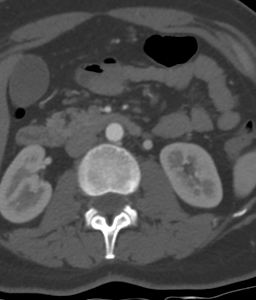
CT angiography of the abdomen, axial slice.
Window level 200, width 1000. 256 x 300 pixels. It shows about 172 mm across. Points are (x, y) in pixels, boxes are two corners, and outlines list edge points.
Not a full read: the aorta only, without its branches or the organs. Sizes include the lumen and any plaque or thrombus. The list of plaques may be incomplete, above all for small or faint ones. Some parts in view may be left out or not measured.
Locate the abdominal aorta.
Outline (112, 124) (117, 124) (121, 128) (121, 135) (117, 139) (111, 139) (107, 136) (107, 128).
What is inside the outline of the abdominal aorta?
Patent lumen: near 380 HU.
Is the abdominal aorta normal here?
Unremarkable.
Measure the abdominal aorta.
Diameter about 11 mm.